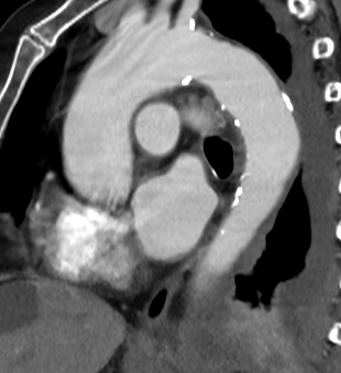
Oblique sagittal (candy-cane) CT angiography reformat of the thoracic aorta.
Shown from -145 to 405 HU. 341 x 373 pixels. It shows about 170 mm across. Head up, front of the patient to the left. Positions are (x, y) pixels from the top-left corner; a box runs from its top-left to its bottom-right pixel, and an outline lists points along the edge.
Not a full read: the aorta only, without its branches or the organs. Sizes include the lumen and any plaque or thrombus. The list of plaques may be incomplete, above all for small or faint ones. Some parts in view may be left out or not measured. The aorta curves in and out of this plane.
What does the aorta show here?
Aorta from the ascending part to the descending thoracic part (64, 20)-(299, 284): mildly dilated in the descending part. Non-calcified wall material: (227, 40); (270, 219); (274, 74). Wall calcification: (185, 81); (192, 24); (237, 122); (239, 191); (286, 99).